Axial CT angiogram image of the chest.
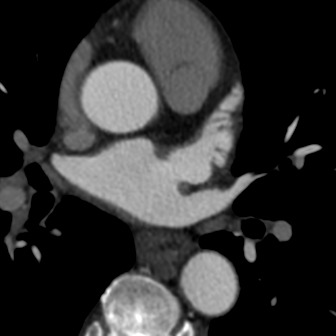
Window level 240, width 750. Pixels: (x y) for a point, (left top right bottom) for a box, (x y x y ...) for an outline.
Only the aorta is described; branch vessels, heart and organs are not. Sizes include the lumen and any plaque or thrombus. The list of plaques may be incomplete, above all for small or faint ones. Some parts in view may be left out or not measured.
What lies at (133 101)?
Patent lumen of the proximal ascending aorta.
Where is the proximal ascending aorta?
Outline (110 62 127 62 137 66 148 75 156 91 156 110 141 127 111 131 95 123 84 112 82 88 86 80 93 70).
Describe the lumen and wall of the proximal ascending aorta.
Patent lumen: near 380 HU.
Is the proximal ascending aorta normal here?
Not aneurysmal, dissected or narrowed.
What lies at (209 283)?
Patent lumen of the descending aorta.
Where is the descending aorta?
Outline (201 253 212 253 224 259 235 278 233 301 228 308 214 314 197 308 182 285 184 270).
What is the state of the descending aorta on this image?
Single lumen, without aneurysm or stenosis.
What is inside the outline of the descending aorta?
Patent lumen: about 360 HU.